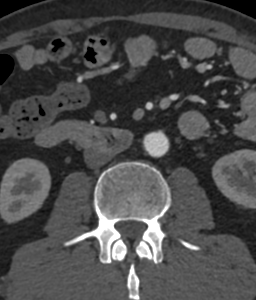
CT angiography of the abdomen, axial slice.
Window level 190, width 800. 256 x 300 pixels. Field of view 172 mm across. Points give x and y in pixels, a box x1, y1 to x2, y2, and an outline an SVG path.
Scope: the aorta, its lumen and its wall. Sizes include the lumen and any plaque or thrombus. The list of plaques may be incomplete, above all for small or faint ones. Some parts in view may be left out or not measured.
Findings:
Abdominal aorta x1=144 y1=133 x2=167 y2=155: no aneurysm, dissection or stenosis, diameter about 16 mm.
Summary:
No aneurysm, dissection or stenosis here.